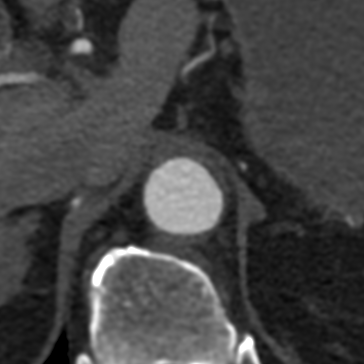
Axial CT angiogram image of the aorta.
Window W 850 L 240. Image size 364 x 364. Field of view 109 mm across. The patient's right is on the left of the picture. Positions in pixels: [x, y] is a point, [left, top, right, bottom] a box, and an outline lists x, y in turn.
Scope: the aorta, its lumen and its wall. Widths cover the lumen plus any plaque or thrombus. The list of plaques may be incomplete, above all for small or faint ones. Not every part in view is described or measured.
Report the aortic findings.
Aorta outline [175, 157, 197, 162, 222, 191, 218, 221, 192, 235, 161, 230, 145, 207, 145, 183, 150, 173]: not aneurysmal, dissected or narrowed, 24 x 22 mm. Patent lumen: near 390 HU.